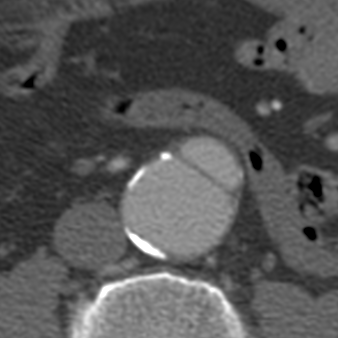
Transverse CT angiography image through the abdomen.
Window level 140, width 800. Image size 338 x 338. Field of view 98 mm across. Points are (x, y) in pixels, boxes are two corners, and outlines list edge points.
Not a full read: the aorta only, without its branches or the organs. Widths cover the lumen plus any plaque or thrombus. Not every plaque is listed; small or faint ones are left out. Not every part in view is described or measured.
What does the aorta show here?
Abdominal aorta outline (181, 138) (211, 138) (235, 157) (242, 171) (242, 201) (228, 231) (211, 250) (186, 259) (158, 259) (140, 250) (123, 231) (121, 196) (139, 166): dissected, with a true and a false lumen, 39 x 32 mm. True lumen: (219, 165), on the left anterior side, about 200 HU. False lumen: outline (173, 156) (216, 184) (227, 196) (228, 224) (202, 252) (181, 254) (159, 248) (123, 222) (123, 201) (130, 192) (129, 186) (141, 181) (139, 176) (146, 166), near 190 HU. Non-calcified plaque or thrombus: (176, 147), on the anterior side; outline (240, 181) (242, 201) (234, 211) (229, 208) (231, 196) (226, 191), on the left side. Calcified plaque: (135, 239), along the right posterior wall; (137, 176), along the right anterior wall; (165, 156), on the anterior side.